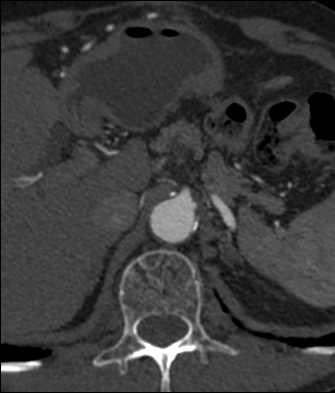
CT angiography of the aorta, axial slice.
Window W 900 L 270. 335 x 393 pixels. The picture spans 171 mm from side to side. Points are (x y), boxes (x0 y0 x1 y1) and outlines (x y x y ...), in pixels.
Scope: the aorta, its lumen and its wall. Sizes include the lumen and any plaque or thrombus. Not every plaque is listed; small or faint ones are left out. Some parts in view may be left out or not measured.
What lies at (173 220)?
Contrast-filled lumen of the aorta.
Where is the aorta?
(152 197 195 240).
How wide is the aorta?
About 23 mm across.
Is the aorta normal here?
Not aneurysmal, dissected or narrowed.
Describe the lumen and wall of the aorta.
Contrast-filled lumen: near 380 HU.